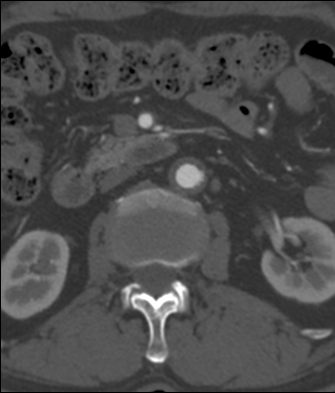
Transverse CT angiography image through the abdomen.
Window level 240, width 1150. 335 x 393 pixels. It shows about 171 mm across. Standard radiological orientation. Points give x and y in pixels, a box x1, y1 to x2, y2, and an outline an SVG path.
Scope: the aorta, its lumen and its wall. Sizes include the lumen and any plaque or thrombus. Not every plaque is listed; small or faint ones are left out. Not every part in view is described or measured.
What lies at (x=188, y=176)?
Patent lumen of the abdominal aorta.
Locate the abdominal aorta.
Outline M184 159H196L203 165L202 176L205 185L197 193L181 192L173 185L169 177L172 166Z.
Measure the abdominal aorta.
Diameter about 18 mm.
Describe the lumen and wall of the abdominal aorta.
Patent lumen: outline M186 164L193 165L202 172L203 179L198 184L187 188L178 184L176 180L177 170Z, about 460 HU. Non-calcified wall material: (x=171, y=174), along the right wall.
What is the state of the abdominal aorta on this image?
Not aneurysmal, dissected or narrowed.